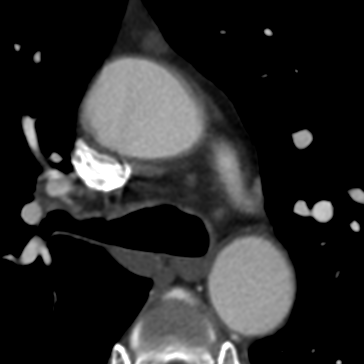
Axial CT angiogram image of the chest.
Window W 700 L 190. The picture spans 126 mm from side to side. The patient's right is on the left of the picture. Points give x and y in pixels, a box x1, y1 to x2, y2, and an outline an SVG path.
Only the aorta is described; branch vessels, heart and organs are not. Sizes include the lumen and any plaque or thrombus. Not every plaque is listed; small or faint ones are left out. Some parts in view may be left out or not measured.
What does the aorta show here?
Ascending aorta: x1=90 y1=61 x2=198 y2=156
- finding: borderline calibre; not dissected or narrowed
- size: 39 x 32 mm
- contrast-filled lumen: about 290 HU
Descending thoracic aorta: x1=211 y1=240 x2=287 y2=331
- finding: single lumen, without aneurysm or stenosis
- size: diameter about 30 mm